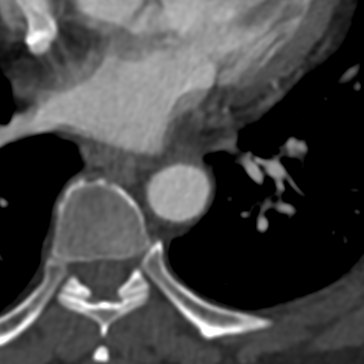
Axial CT angiography image of the chest.
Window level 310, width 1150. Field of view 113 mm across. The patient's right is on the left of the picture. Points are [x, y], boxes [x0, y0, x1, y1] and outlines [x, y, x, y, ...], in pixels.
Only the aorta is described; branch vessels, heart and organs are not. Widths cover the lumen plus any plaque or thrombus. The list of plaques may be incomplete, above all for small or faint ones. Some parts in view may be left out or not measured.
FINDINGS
Descending aorta outline [172, 164, 192, 164, 208, 180, 208, 197, 203, 208, 183, 222, 157, 215, 148, 202, 150, 180]: not aneurysmal, dissected or narrowed, measuring 20 by 18 mm.
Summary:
No aneurysm, dissection or stenosis here.